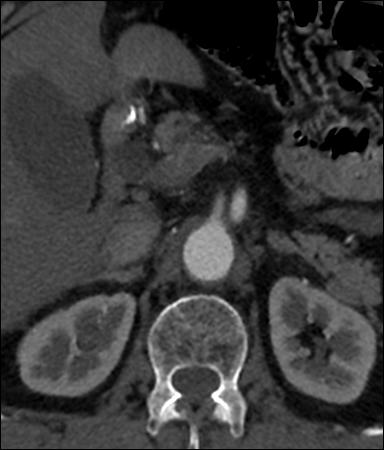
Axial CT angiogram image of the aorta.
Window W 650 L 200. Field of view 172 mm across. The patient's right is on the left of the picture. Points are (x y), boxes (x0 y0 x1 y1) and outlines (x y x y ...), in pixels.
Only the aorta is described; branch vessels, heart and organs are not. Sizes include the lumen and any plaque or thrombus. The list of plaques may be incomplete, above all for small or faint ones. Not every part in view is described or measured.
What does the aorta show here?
Aorta: (183 218 233 281)
- finding: no aneurysm, dissection or stenosis
- size: about 23 mm wide, cut at a slant
- patent lumen: near 280 HU